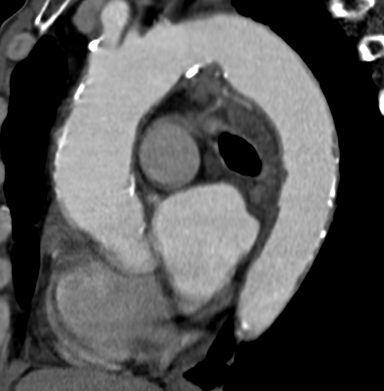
CT angiography, oblique sagittal view along the aortic arch.
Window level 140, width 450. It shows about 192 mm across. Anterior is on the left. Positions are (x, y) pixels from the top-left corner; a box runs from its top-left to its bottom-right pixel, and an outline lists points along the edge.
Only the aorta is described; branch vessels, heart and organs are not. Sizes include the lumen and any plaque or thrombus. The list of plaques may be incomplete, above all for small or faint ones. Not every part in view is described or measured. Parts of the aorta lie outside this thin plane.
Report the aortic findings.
Aorta from the ascending part to the descending thoracic part (51, 15)-(337, 341): mildly dilated in the descending part. Non-calcified plaque or thrombus: (271, 226); (277, 211); (284, 175). Wall calcification: (61, 144); (80, 88); (93, 44); (131, 191); (190, 73); (332, 192).